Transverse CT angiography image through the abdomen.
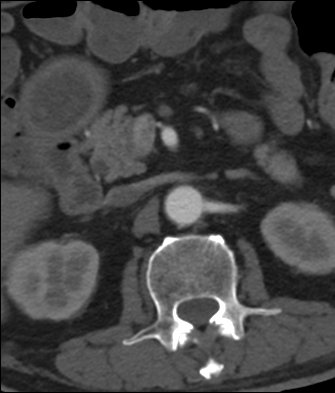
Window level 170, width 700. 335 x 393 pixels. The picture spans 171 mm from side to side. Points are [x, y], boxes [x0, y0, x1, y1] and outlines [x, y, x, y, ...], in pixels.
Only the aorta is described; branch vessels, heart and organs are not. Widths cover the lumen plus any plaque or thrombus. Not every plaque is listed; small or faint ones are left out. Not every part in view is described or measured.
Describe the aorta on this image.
Abdominal aorta [165, 186, 206, 223]: no aneurysm, dissection or stenosis, 20 x 19 mm.